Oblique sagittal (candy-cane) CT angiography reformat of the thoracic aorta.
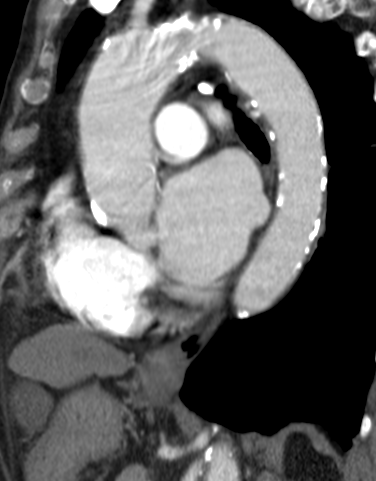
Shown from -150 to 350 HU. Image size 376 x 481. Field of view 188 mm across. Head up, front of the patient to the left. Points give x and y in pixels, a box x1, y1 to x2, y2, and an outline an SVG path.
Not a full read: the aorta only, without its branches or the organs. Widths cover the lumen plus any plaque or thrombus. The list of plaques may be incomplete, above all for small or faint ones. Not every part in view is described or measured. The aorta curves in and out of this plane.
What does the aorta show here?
Aorta from the ascending part to the descending thoracic part x1=79 y1=16 x2=326 y2=318: borderline calibre in the ascending part; not dissected or narrowed, greatest width here about 37 mm. Calcified plaque: (x=97, y=215); (x=106, y=44); (x=182, y=21); (x=182, y=68); (x=217, y=23); (x=317, y=224).
Aorta x1=204 y1=446 x2=237 y2=480: not aneurysmal, dissected or narrowed, only partly in this plane. Patent lumen: (x=222, y=469), near 210 HU. Calcified plaque: (x=209, y=451).